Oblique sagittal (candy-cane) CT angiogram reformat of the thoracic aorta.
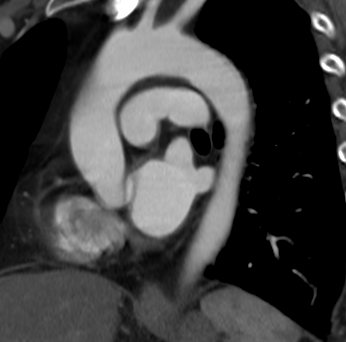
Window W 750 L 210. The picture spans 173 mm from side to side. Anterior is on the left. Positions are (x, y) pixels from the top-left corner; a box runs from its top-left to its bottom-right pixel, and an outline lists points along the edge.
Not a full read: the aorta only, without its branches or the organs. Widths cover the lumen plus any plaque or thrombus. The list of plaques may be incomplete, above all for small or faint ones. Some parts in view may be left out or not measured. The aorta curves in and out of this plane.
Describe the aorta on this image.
Aorta from the ascending part to the descending thoracic part outline (138, 22) (180, 25) (184, 34) (225, 57) (249, 85) (255, 136) (244, 145) (249, 150) (241, 160) (231, 225) (192, 280) (186, 262) (215, 191) (226, 138) (203, 92) (179, 76) (142, 78) (117, 103) (117, 143) (108, 168) (78, 168) (70, 148) (71, 113) (103, 44) (118, 27): single lumen, without aneurysm or stenosis, greatest width here about 27 mm. Non-calcified plaque or thrombus: (251, 132).